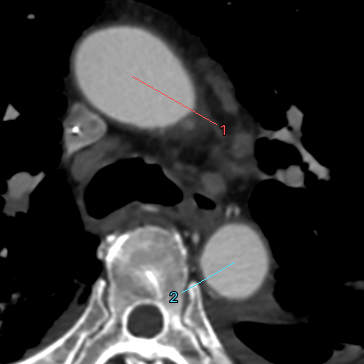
Transverse CT angiogram image through the chest.
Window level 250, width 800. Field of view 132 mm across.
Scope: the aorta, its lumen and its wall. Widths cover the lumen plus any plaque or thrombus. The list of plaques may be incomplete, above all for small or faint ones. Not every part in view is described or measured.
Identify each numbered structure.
1. Lumen of the ascending aorta.
2. Lumen of the descending aorta.
No dissection or stenosis here.